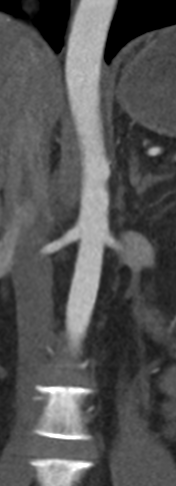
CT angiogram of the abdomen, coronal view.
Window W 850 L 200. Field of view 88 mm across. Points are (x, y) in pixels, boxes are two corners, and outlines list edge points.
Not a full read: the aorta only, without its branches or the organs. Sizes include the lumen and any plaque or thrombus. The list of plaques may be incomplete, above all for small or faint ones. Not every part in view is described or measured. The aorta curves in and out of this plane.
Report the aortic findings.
[{"segment": "aorta from the descending thoracic part to the abdominal part", "location": "outline (80, 0) (114, 0) (102, 47) (97, 89) (101, 144) (109, 169) (105, 180) (106, 221) (113, 240) (102, 247) (97, 291) (83, 336) (77, 343) (72, 343) (68, 336) (67, 306) (81, 242) (72, 229) (77, 225) (81, 209) (84, 151) (70, 104) (65, 69) (69, 36)", "finding": "normal", "size": "greatest width here about 18 mm"}]